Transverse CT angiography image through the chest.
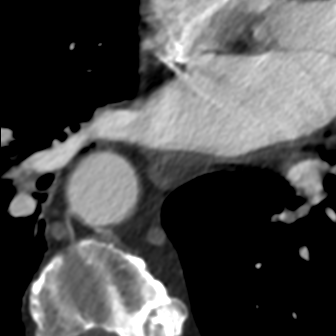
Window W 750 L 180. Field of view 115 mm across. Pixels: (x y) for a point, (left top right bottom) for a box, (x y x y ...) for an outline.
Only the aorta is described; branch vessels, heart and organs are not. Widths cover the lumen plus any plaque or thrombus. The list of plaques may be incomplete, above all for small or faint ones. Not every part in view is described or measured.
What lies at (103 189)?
Lumen of the descending thoracic aorta.
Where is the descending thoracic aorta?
(68 152 136 227).
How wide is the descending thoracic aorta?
Measuring 26 by 24 mm.
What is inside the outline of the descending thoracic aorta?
Lumen: about 300 HU.
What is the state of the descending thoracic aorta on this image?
Not aneurysmal, dissected or narrowed.